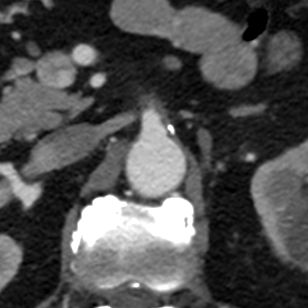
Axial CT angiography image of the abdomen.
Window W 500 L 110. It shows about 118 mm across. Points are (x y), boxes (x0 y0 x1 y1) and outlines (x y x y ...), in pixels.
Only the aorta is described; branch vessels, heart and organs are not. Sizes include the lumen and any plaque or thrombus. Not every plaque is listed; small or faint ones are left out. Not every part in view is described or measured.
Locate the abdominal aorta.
Outline (153 122 171 124 175 128 173 142 184 156 182 177 160 195 150 195 139 189 128 178 127 170 128 154).
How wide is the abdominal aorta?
Short axis about 21 mm (oblique cut).
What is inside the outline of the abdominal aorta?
Contrast-filled lumen: about 240 HU. Calcified plaque: (170 128), along the left anterior wall.
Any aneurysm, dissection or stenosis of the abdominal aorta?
No aneurysm, dissection or stenosis.